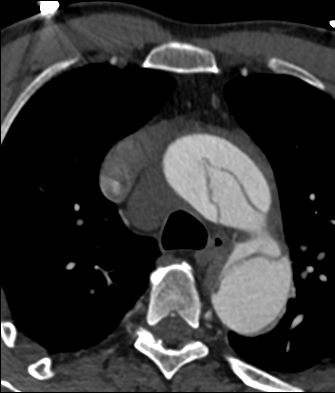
CT angiogram of the upper chest, axial slice.
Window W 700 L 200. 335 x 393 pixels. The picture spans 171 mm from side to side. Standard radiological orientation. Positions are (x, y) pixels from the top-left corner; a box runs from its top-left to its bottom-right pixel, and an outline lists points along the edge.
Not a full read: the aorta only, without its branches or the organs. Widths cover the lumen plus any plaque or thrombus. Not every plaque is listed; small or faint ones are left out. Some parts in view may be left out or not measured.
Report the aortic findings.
[{"segment": "aortic arch", "location": "outline (192, 134) (214, 135) (229, 141) (253, 161) (268, 184) (270, 203) (266, 229) (289, 261) (292, 294) (274, 323) (252, 334) (229, 328) (212, 304) (212, 295) (220, 285) (223, 267) (244, 235) (236, 227) (207, 219) (181, 197) (165, 177) (162, 159) (169, 145) (181, 136)", "finding": "dissection", "size": "cut lengthwise, about 38 mm wide", "true lumen": "(229, 197), about 330 HU", "false lumen": "outline (192, 134) (207, 134) (223, 138) (245, 153) (257, 166) (268, 184) (269, 206) (267, 207) (257, 192) (227, 165) (215, 168) (205, 179) (205, 189) (210, 199) (214, 222) (203, 216) (181, 197) (169, 185) (162, 166) (162, 159) (170, 144) (181, 136); outline (246, 252) (249, 254) (249, 258) (254, 259) (273, 258) (280, 253) (289, 261) (291, 272) (290, 286) (292, 289) (283, 306) (285, 310) (271, 323) (252, 334) (240, 333) (229, 328) (221, 321) (212, 304) (212, 295) (219, 290) (220, 274) (224, 265) (228, 259) (234, 259)"}]